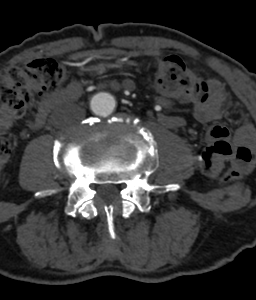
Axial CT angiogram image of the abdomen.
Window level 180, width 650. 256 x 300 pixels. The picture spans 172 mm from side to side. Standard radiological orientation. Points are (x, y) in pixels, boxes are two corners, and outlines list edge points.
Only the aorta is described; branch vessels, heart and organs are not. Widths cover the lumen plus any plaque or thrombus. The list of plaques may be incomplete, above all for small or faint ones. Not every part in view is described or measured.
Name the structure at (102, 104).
Patent lumen of the abdominal aorta.
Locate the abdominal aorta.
(92, 93)-(114, 114).
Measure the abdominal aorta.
About 15 mm across.
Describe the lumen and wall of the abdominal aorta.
Patent lumen: near 280 HU.
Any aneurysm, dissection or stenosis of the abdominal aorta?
Single lumen, without aneurysm or stenosis.